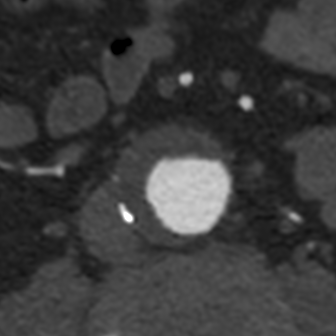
CT angiogram of the abdomen, axial slice.
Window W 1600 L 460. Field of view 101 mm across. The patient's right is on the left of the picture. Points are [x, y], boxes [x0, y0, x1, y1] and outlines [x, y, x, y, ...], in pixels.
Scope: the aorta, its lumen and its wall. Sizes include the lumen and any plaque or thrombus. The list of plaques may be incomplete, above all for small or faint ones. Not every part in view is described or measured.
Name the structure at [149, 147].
Non-calcified wall material in the abdominal aorta.
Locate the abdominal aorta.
[110, 119, 237, 246].
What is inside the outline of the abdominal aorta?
Lumen: [188, 194], on the left posterior side. Non-calcified wall material: [149, 147], along the right anterior wall. Wall calcification: [128, 217], along the right posterior wall.
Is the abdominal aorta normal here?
Aneurysmal.
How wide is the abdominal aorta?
About 38 mm across.